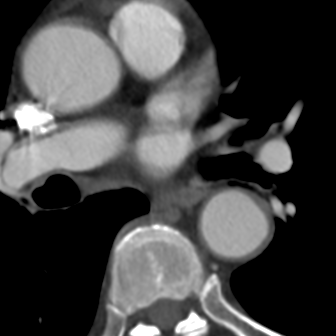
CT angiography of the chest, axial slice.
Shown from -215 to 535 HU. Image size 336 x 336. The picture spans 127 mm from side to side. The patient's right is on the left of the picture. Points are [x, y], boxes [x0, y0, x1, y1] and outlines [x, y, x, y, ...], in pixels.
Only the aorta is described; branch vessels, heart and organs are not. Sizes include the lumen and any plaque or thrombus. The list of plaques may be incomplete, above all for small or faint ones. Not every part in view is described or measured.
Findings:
Proximal ascending aorta [84, 61]: no dissection or stenosis seen.
Descending thoracic aorta [201, 188, 273, 259]: not aneurysmal, dissected or narrowed, about 27 mm across. Non-calcified plaque or thrombus: [263, 205], on the left anterior side, about 50 HU.
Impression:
No aneurysm, dissection or stenosis here. Atherosclerosis, with non-calcified plaque or thrombus.